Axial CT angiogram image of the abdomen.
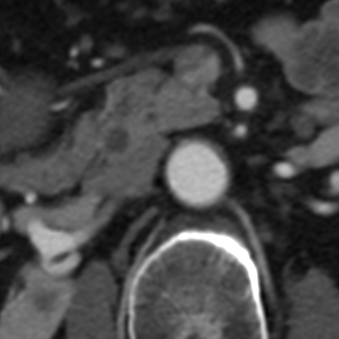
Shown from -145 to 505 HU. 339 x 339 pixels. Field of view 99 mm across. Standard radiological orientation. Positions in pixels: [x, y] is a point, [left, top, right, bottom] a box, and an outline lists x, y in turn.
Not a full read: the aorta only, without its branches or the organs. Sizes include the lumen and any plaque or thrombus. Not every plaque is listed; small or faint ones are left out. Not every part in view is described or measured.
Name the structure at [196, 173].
Contrast-filled lumen of the abdominal aorta.
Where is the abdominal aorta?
[171, 138, 228, 201].
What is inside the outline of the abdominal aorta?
Contrast-filled lumen: about 320 HU. Non-calcified wall material: outline [197, 138, 213, 140, 228, 155, 228, 165, 224, 166, 207, 146, 196, 144], along the left anterior wall.
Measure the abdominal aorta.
19 x 17 mm.
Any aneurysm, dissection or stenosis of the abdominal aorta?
Not aneurysmal, dissected or narrowed.